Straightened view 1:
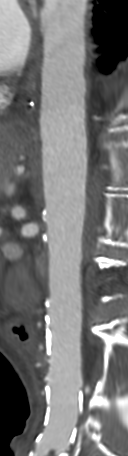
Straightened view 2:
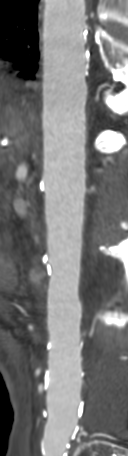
Straightened (curved planar) CT angiogram reformats of the aorta in two planes at right angles.
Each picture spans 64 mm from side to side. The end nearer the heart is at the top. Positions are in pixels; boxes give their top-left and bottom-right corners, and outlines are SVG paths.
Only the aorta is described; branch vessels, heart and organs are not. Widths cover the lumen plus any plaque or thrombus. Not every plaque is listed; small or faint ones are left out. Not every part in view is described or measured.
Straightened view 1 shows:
Aorta from the descending thoracic part to the abdominal part x1=39 y1=0 x2=91 y2=455: single lumen, without aneurysm or stenosis, greatest width here about 23 mm. Non-calcified wall material: (x=87, y=126). Wall calcification: (x=44, y=212); (x=47, y=389); (x=48, y=334); (x=64, y=455); (x=72, y=438); (x=80, y=398).
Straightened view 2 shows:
Aorta from the descending thoracic part to the abdominal part x1=38 y1=0 x2=94 y2=455: single lumen, without aneurysm or stenosis, up to about 23 mm wide on this picture. Non-calcified wall material: (x=41, y=130); (x=89, y=4). Wall calcification: (x=46, y=381); (x=80, y=410); (x=87, y=54).
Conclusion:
No aneurysm, dissection or stenosis here. Atherosclerosis, with calcified plaque and non-calcified plaque or thrombus.